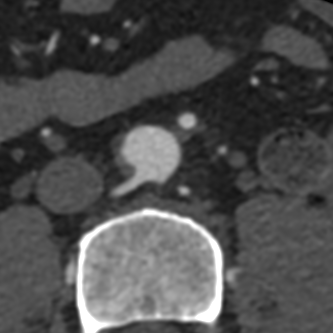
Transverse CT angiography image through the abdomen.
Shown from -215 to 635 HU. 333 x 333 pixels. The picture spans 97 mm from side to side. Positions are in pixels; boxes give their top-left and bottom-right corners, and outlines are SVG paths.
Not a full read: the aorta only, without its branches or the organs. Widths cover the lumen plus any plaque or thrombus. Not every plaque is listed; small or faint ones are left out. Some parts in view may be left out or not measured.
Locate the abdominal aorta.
x1=115 y1=128 x2=179 y2=184.
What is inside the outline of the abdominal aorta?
Patent lumen: about 350 HU. Non-calcified wall material: outline M120 138L124 139L121 154L135 167L131 176L115 163V145Z, along the right wall.
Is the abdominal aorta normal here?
Not aneurysmal, dissected or narrowed.
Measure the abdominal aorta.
Measuring 20 by 16 mm.